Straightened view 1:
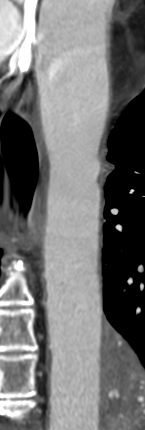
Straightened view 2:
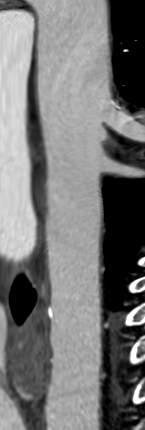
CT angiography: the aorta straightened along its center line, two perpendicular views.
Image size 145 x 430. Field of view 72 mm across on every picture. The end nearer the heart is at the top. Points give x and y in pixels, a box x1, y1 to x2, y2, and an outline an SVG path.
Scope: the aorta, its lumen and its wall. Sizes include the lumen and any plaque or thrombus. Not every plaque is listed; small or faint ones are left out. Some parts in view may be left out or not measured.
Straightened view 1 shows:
Aorta from the ascending part to the descending thoracic part: x1=35 y1=0 x2=113 y2=429
- finding: slightly wide in the ascending part (borderline), with no dissection or stenosis
- size: up to about 35 mm wide on this picture
- non-calcified wall material: outline M48 348L52 356L50 375L47 374L46 365Z; (x=98, y=269)
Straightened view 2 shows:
Aorta from the ascending part to the descending thoracic part: x1=27 y1=0 x2=122 y2=429
- finding: slightly wide in the ascending part (borderline), with no dissection or stenosis
- size: up to about 36 mm wide on this picture
- non-calcified wall material: (x=48, y=296); (x=49, y=351)
- calcified plaque: (x=50, y=313)
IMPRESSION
Borderline calibre of the ascending aorta. Atherosclerosis, with calcified plaque and non-calcified plaque or thrombus.